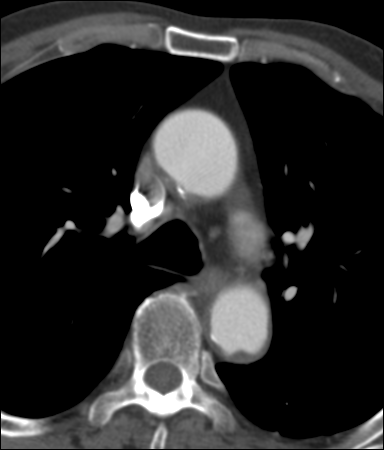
Transverse CT angiography image through the chest.
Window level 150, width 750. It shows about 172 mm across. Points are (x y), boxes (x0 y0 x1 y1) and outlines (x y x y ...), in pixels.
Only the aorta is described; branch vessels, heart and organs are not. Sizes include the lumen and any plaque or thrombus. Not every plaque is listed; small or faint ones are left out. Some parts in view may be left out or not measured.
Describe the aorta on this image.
Ascending aorta (153 110 236 200): mild dilatation, diameter about 40 mm. Non-calcified plaque or thrombus: (168 181), on the right posterior side, about 80 HU.
Descending aorta (204 291 267 359): no aneurysm, dissection or stenosis, diameter about 30 mm. Contrast-filled lumen: outline (229 293 251 294 266 308 266 339 257 353 239 350 228 354 219 345 220 340 215 332 215 321 218 318 215 306 221 297). Non-calcified plaque or thrombus: (217 348), on the right posterior side; (241 355), on the posterior side.